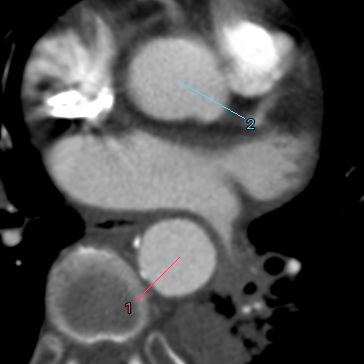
CT angiography of the chest, axial slice.
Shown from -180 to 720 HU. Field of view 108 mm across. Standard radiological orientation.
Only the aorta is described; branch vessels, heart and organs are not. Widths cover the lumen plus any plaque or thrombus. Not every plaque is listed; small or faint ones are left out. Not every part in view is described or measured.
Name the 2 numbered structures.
1. Lumen of the descending aorta.
2. Lumen of the ascending aorta.
No aneurysm, dissection or stenosis here.